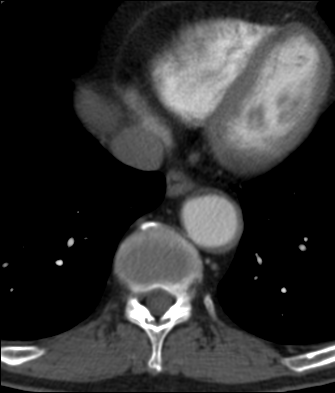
CT angiogram of the chest, axial slice.
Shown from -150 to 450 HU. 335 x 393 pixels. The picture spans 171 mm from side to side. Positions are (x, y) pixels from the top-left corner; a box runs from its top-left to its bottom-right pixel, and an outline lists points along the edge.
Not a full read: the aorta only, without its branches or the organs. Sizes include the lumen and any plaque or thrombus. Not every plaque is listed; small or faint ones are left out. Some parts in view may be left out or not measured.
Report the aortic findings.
Descending thoracic aorta (183, 197)-(236, 245): single lumen, without aneurysm or stenosis, diameter about 27 mm.